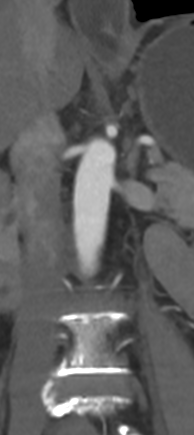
CT angiogram of the abdomen, coronal view.
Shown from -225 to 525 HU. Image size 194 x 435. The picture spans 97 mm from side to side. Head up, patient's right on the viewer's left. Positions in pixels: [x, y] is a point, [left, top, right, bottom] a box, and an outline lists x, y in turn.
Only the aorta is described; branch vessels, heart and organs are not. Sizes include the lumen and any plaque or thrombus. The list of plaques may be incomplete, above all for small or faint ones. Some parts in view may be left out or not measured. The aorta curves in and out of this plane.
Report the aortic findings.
Abdominal aorta outline [93, 143, 104, 143, 110, 146, 113, 159, 110, 164, 111, 185, 107, 190, 107, 203, 99, 242, 95, 246, 92, 259, 84, 262, 78, 245, 75, 198, 80, 166, 88, 148]: single lumen, without aneurysm or stenosis, up to about 17 mm wide on this picture.